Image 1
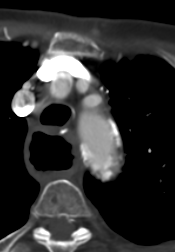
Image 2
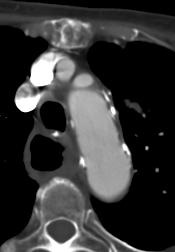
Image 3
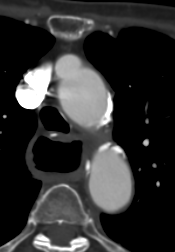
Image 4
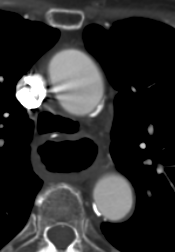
Axial CT angiogram series of the aorta from top to bottom.
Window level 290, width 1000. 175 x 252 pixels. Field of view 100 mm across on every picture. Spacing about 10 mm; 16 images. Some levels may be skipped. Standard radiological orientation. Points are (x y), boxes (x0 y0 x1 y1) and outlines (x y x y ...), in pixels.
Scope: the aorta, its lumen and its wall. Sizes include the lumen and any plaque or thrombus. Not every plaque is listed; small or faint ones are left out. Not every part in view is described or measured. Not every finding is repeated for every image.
Image 3. Ascending aorta outline (75 66 81 66 93 71 110 93 112 110 110 121 107 125 82 125 70 117 61 115 62 104 58 97 61 75): single lumen, without aneurysm or stenosis, short axis about 28 mm (oblique cut). Wall calcification: (109 110), on the left posterior side. Descending thoracic aorta outline (103 142 110 142 122 151 124 164 129 173 130 193 128 200 114 210 107 210 96 203 90 191 90 178 85 173 85 163 95 158 97 147): no aneurysm, dissection or stenosis, short axis about 25 mm (oblique cut). Wall calcification: (88 166), on the right anterior side; (117 149), along the anterior wall.
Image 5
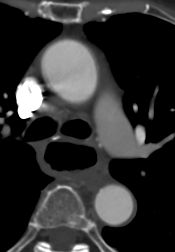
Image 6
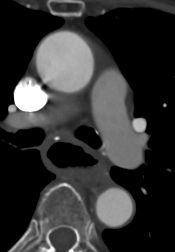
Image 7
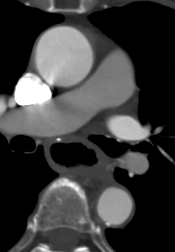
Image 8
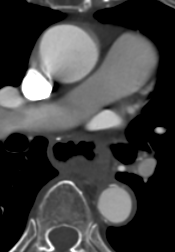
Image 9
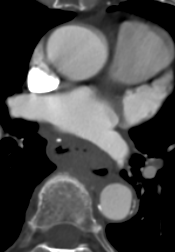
Image 5. Ascending aorta outline (63 40 76 41 82 45 94 62 95 86 90 95 82 100 65 99 52 87 43 73 42 61 45 52 52 45): no aneurysm, dissection or stenosis, short axis about 29 mm (oblique cut). Descending thoracic aorta outline (109 186 123 188 129 194 131 201 129 215 116 224 111 224 104 220 98 214 96 208 97 195 102 189): single lumen, without aneurysm or stenosis, diameter about 21 mm.
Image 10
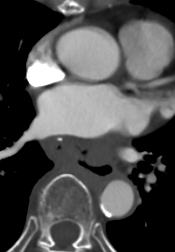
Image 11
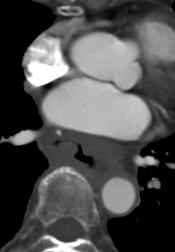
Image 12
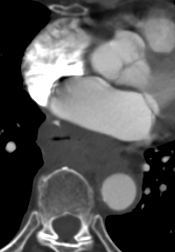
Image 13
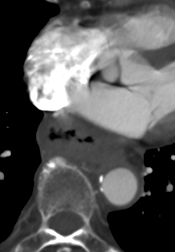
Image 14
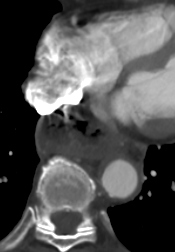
Image 11. Descending thoracic aorta outline (114 175 124 176 129 179 134 184 137 192 134 207 129 212 121 215 105 212 97 199 97 192 101 183): not aneurysmal, dissected or narrowed, measuring 23 by 23 mm. Contrast-filled lumen: (118 195). Non-calcified plaque or thrombus: (100 198), along the right wall.
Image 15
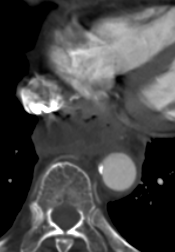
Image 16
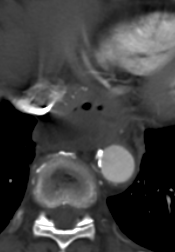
Image 16. Aorta outline (112 146 121 147 130 154 132 159 131 173 117 184 110 184 106 180 102 170 97 165 96 158 96 153 100 149 107 149): no aneurysm, dissection or stenosis, 23 x 20 mm. Wall calcification: (100 152), along the right anterior wall.
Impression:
No aneurysm, dissection or stenosis on these images. Atherosclerosis, with calcified and non-calcified wall material.